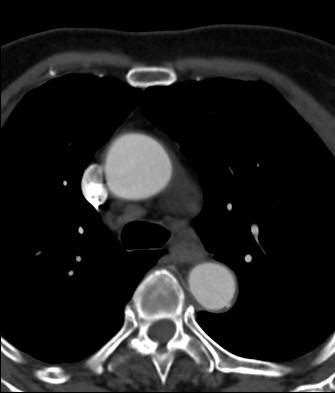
Axial CT angiography image of the chest.
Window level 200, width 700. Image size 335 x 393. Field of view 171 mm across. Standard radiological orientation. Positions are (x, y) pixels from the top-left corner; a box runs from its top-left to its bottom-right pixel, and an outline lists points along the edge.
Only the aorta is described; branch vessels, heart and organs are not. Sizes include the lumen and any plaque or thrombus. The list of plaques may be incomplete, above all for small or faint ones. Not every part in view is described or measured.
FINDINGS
Ascending aorta (105, 134)-(171, 198): single lumen, without aneurysm or stenosis, diameter about 34 mm.
Descending aorta (190, 263)-(236, 311): no aneurysm, dissection or stenosis, 27 x 22 mm.
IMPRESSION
No aneurysm, dissection or stenosis here.